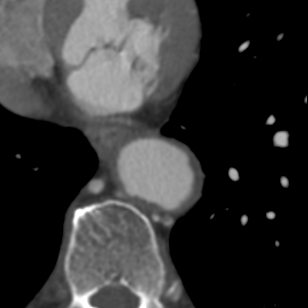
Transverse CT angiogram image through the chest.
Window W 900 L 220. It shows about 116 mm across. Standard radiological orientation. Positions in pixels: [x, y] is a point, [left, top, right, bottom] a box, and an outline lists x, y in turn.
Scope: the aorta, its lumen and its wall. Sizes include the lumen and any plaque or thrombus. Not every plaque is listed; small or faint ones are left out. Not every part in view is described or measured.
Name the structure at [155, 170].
Lumen of the descending aorta.
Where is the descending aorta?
[109, 139, 202, 214].
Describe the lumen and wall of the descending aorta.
Lumen: outline [138, 139, 159, 139, 186, 155, 192, 172, 192, 187, 178, 206, 166, 209, 156, 202, 129, 195, 125, 191, 118, 173, 118, 157, 124, 146], about 320 HU. Non-calcified wall material: outline [116, 150, 119, 151, 117, 173, 124, 185, 123, 194, 113, 186, 109, 177, 109, 163], on the right side; outline [170, 139, 185, 143, 199, 157, 202, 166, 201, 192, 180, 213, 149, 213, 131, 197, 136, 196, 172, 210, 186, 199, 193, 187, 189, 159, 181, 149, 169, 142], on the left posterior side.
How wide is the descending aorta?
Short axis about 29 mm (oblique cut).
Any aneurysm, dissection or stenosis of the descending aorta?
Single lumen, without aneurysm or stenosis.